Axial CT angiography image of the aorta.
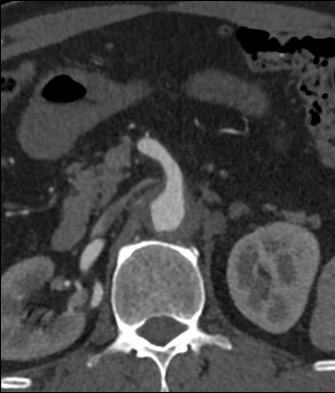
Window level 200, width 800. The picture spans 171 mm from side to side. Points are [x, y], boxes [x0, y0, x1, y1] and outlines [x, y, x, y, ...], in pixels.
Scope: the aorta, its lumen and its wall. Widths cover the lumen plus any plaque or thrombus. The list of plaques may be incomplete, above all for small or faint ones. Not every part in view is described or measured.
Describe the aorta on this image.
Aorta [144, 178, 198, 235]: non-enhancing thickening of the wall, 30 x 28 mm. Contrast-filled lumen: outline [168, 178, 178, 178, 181, 181, 184, 214, 180, 223, 173, 230, 157, 231, 152, 220, 151, 204, 165, 190], taking 55% of the vessel's area, about 310 HU. Wall thickening: outline [163, 182, 165, 183, 164, 190, 150, 204, 151, 220, 154, 226, 152, 228, 145, 220, 144, 202, 148, 193], along the right wall; outline [183, 185, 197, 201, 197, 221, 188, 232, 181, 235, 164, 235, 162, 232, 173, 231, 181, 223, 185, 214], along the left wall.